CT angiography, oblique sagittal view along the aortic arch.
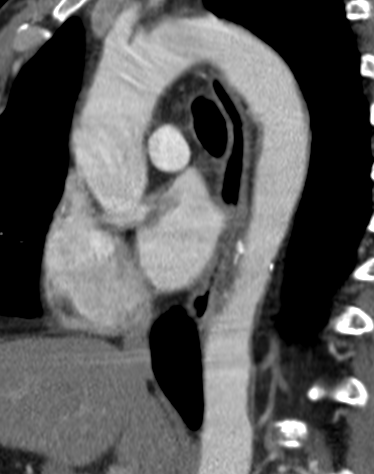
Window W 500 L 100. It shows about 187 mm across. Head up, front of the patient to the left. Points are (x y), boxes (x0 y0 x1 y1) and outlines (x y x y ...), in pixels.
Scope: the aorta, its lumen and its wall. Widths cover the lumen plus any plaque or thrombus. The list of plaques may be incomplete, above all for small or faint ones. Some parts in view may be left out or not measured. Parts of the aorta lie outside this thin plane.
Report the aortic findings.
Aorta from the ascending part to the descending thoracic part (73 16 311 473): no dissection or stenosis seen; the true width is hard to judge on this cut, up to about 33 mm wide on this picture. Non-calcified plaque or thrombus: (234 275); (250 406); (259 137).